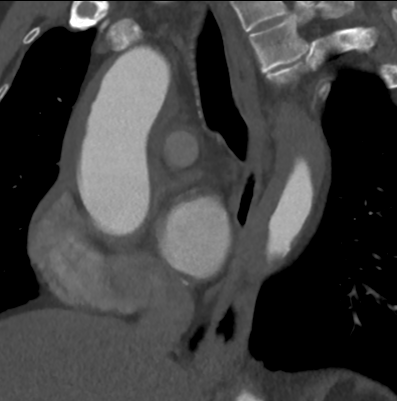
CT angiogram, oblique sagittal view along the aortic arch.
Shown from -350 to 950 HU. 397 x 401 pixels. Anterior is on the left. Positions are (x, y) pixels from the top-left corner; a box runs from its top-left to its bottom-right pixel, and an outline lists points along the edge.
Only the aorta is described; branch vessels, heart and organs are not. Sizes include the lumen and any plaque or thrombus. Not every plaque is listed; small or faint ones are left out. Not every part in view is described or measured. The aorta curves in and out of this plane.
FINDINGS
Aorta from the ascending part to the arch (77, 47)-(177, 112): dissected, though this cut is not the best view of it, cut off-center by this plane. False lumen: outline (123, 49) (125, 51) (102, 76) (98, 92) (90, 108) (79, 109) (78, 106) (85, 90) (102, 65) (113, 54); outline (168, 94) (175, 95) (176, 109) (161, 108).
Descending thoracic aorta outline (282, 102) (297, 106) (300, 113) (315, 124) (319, 139) (317, 151) (323, 160) (321, 175) (311, 193) (309, 212) (289, 243) (290, 249) (284, 254) (250, 257) (245, 252) (257, 225) (256, 212) (276, 177) (277, 128) (280, 126) (277, 116): dissection. True lumen: outline (302, 160) (309, 170) (311, 183) (309, 212) (297, 233) (281, 253) (270, 255) (268, 226) (271, 217) (293, 169). False lumen: (298, 137), near 50 HU.
IMPRESSION
Dissection of the descending thoracic aorta. Dissection of the ascending aorta and aortic arch is only partly shown here. On the whole scan this is Stanford type A; other images show the ascending aorta better.